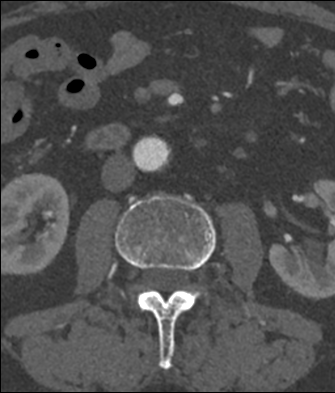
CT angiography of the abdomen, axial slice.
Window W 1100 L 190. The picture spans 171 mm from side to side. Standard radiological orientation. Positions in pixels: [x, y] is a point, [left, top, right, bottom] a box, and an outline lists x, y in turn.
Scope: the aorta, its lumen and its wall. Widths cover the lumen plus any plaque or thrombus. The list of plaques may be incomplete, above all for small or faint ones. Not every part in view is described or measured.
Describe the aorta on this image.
Abdominal aorta: [134, 138, 167, 169]
- finding: not aneurysmal, dissected or narrowed
- size: diameter about 17 mm